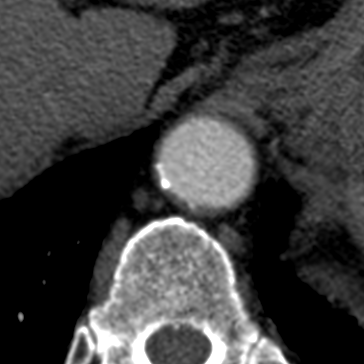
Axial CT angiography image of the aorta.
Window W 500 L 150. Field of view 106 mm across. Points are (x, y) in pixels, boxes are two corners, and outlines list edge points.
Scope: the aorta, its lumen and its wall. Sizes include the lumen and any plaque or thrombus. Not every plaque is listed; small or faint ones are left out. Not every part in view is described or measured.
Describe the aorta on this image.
[{"segment": "aorta", "location": "outline (193, 116) (213, 116) (231, 123) (241, 130) (253, 149) (253, 181) (244, 197) (222, 212) (199, 214) (180, 207) (159, 186) (155, 173) (155, 160) (164, 140)", "finding": "mildly dilated", "size": "diameter about 29 mm", "non-calcified wall material": "(203, 210), on the posterior side", "wall calcification": "(165, 184), along the right wall"}]